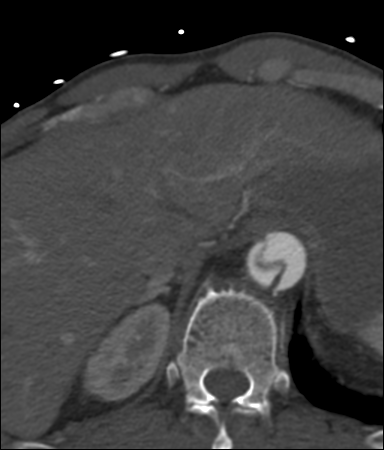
CT angiogram of the aorta, axial slice.
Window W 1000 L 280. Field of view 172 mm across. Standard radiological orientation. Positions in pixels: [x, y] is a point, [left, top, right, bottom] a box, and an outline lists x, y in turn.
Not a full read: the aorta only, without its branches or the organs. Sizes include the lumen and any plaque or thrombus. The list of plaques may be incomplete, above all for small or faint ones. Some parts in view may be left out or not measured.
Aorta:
Aorta [248, 231, 305, 290]: dissection, with two lumens, measuring 27 by 25 mm. True lumen: [264, 277], on the right posterior side. False lumen: outline [283, 233, 291, 234, 302, 245, 305, 252, 305, 267, 294, 284, 276, 290, 284, 279, 286, 265, 282, 260, 264, 261, 263, 250, 270, 239], along the left wall, near 440 HU.
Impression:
Dissection of the aorta.